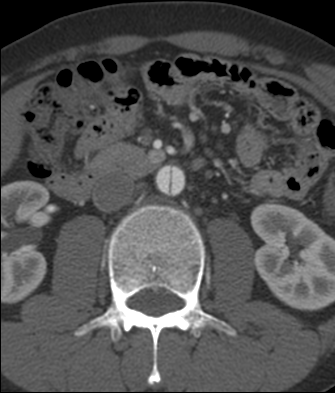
CT angiography of the abdomen, axial slice.
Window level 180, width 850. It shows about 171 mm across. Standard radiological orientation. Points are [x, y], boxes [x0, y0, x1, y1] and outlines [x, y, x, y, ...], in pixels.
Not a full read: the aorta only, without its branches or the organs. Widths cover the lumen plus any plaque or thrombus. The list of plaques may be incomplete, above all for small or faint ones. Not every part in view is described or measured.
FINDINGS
Abdominal aorta [157, 168, 182, 193]: dissection, measuring 14 by 13 mm. True lumen: [178, 184], along the left wall, near 350 HU. False lumen: [164, 187], on the right posterior side, about 350 HU.
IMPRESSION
Dissection of the abdominal aorta.